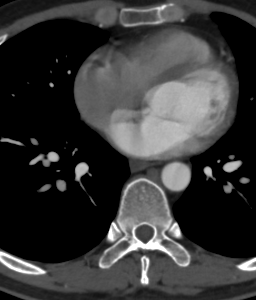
Axial CT angiogram image of the chest.
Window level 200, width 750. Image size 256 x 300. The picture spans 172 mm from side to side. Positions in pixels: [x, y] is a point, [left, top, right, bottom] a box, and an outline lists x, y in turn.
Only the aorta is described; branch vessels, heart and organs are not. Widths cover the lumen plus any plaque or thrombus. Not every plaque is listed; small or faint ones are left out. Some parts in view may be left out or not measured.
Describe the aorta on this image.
[{"segment": "descending thoracic aorta", "location": "[162, 163, 189, 190]", "finding": "normal", "size": "measuring 19 by 19 mm"}]